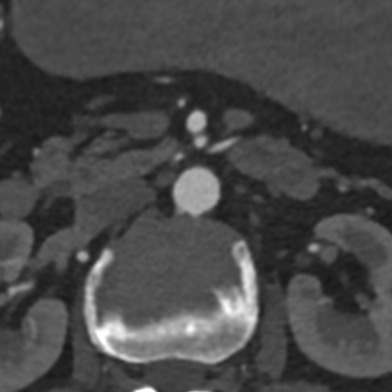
Transverse CT angiography image through the abdomen.
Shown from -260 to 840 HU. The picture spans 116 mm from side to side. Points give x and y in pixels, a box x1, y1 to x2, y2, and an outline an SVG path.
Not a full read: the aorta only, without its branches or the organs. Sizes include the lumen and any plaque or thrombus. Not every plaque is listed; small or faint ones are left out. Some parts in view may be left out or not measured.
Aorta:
Abdominal aorta outline M192 166L208 169L220 183V198L201 215L181 213L173 201V183Z: unremarkable, measuring 15 by 14 mm.
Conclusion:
Normal aorta here.